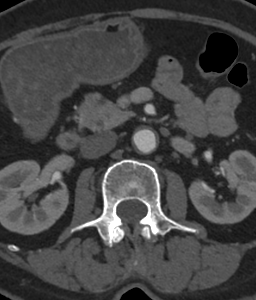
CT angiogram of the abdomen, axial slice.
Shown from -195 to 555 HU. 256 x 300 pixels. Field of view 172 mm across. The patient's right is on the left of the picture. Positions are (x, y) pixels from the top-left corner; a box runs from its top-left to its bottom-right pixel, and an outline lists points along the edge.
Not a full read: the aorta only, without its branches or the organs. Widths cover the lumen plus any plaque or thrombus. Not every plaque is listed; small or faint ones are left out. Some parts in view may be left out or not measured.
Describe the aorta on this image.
Abdominal aorta (132, 126)-(158, 154): not aneurysmal, dissected or narrowed, diameter about 19 mm. Contrast-filled lumen: (145, 140), near 280 HU.